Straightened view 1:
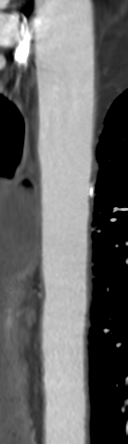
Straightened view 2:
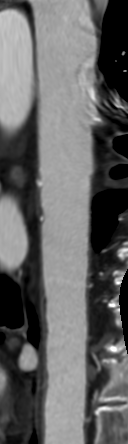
CT angiography: the aorta straightened along its center line, two perpendicular views.
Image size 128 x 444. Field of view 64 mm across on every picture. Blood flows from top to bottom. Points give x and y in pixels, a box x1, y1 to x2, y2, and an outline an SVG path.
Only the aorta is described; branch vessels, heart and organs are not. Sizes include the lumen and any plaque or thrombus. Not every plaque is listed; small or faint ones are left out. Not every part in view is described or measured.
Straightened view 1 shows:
Aorta from the ascending part to the descending thoracic part: outline M38 0H88L90 9L93 97L88 180L93 193L86 200L85 334L81 336L82 357L85 359L82 369L87 371V377L82 378L83 443H46L47 402L42 342L47 292L42 246L38 38L34 22Z
- finding: no aneurysm, dissection or stenosis
- size: greatest width here about 28 mm
- calcified plaque: (x=91, y=191)
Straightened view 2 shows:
Aorta from the ascending part to the descending thoracic part: outline M30 0L93 3L87 7L95 38L88 70L98 117L88 126L83 443H45V350L37 309L47 302L38 234L44 212L41 96Z
- finding: single lumen, without aneurysm or stenosis
- size: up to about 28 mm wide on this picture
- non-calcified wall material: (x=43, y=311); (x=45, y=383)
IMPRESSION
No aneurysm, dissection or stenosis here. Atherosclerosis, with calcified plaque and non-calcified plaque or thrombus.